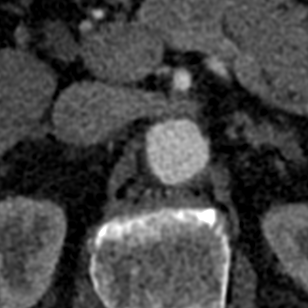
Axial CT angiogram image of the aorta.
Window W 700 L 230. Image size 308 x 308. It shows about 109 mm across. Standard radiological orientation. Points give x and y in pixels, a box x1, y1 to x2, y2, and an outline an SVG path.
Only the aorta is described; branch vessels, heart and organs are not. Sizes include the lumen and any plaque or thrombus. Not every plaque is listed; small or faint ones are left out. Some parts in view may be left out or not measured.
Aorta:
Aorta outline M167 122H189L206 142L204 164L180 181H164L154 171L148 156V134L157 125Z: not aneurysmal, dissected or narrowed, 22 x 21 mm.
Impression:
No aneurysm, dissection or stenosis here.